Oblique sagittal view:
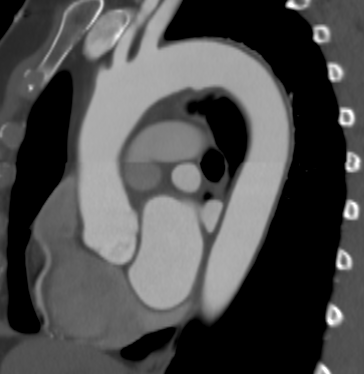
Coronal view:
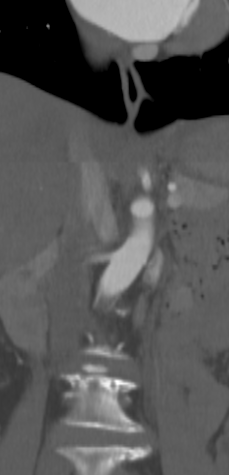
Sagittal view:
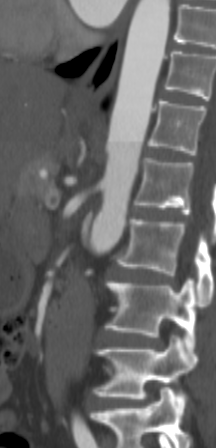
CT of the aorta, lengthwise reformats of the chest and abdomen.
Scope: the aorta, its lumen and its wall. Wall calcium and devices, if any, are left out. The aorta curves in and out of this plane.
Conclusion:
Arterial phase. The aortic blood measures about 560 HU. No aneurysm or dissection; normal aorta or age-related change in a patient over 70.